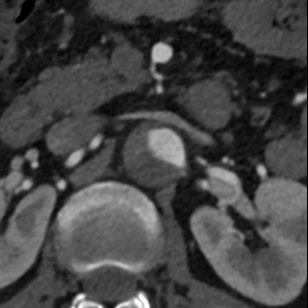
Transverse CT angiography image through the abdomen.
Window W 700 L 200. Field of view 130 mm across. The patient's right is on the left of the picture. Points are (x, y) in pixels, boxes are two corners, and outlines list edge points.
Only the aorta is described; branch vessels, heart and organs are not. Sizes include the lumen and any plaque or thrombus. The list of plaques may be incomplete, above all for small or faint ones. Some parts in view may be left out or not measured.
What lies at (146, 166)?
False lumen of the abdominal aorta.
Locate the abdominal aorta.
(125, 123)-(183, 185).
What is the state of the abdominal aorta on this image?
Dissection.
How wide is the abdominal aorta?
About 26 mm across.
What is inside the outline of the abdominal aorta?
True lumen: outline (156, 129) (167, 129) (180, 139) (183, 148) (181, 166) (158, 157) (149, 147) (149, 132), on the left anterior side, about 310 HU. False lumen: (146, 166), on the right posterior side, about 50 HU.